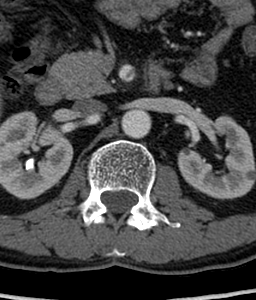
CT angiography of the abdomen, axial slice.
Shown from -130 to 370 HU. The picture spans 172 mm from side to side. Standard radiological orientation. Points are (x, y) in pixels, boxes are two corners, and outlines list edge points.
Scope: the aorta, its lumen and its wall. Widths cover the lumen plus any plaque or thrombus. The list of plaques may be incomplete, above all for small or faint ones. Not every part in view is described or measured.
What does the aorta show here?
Abdominal aorta: (122, 109)-(149, 137)
- finding: single lumen, without aneurysm or stenosis
- size: 19 x 19 mm
- patent lumen: near 210 HU